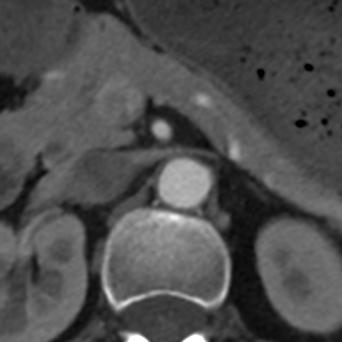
CT angiography of the abdomen, axial slice.
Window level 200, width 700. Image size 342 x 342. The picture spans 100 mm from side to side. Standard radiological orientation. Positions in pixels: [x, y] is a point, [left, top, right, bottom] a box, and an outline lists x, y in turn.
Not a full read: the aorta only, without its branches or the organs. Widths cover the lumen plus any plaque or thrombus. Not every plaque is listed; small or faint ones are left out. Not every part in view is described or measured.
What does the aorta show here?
Abdominal aorta: [160, 159, 205, 206]
- finding: not aneurysmal, dissected or narrowed
- size: about 14 mm across
- patent lumen: near 320 HU